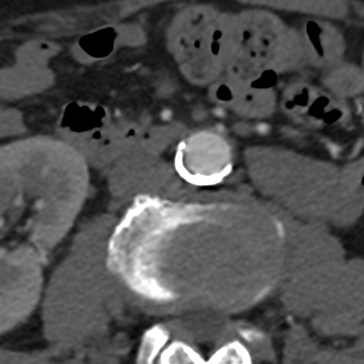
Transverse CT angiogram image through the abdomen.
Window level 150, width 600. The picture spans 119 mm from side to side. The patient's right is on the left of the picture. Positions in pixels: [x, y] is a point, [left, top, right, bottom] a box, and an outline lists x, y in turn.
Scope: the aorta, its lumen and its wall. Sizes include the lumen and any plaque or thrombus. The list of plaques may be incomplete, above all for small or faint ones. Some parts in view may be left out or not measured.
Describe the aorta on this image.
Abdominal aorta: [178, 131, 232, 185]
- finding: single lumen, without aneurysm or stenosis
- size: measuring 18 by 18 mm
- patent lumen: outline [205, 131, 213, 131, 226, 144, 228, 152, 226, 163, 214, 173, 191, 171, 182, 156, 185, 141]
- calcified plaque: [181, 145], on the right anterior side; [204, 180], along the posterior wall